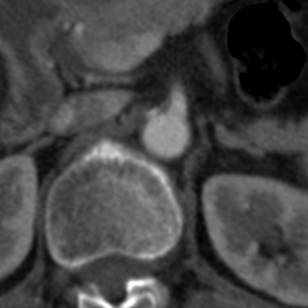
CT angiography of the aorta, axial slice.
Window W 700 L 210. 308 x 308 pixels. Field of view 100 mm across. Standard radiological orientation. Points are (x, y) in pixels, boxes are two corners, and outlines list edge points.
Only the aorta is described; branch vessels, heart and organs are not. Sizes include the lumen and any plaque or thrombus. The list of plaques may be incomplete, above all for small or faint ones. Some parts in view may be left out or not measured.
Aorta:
Aorta (144, 114)-(186, 154): no aneurysm, dissection or stenosis, diameter about 14 mm.
Summary:
No aneurysm, dissection or stenosis here.